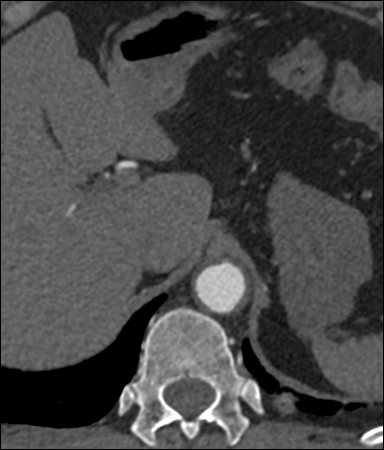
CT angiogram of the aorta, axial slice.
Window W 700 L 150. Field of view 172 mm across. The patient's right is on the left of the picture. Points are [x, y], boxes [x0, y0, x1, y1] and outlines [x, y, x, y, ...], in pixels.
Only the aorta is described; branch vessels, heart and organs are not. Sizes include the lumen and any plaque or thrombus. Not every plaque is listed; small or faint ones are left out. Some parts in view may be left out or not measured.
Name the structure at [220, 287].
Contrast-filled lumen of the aorta.
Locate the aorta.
[194, 257, 248, 312].
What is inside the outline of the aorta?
Contrast-filled lumen: outline [222, 263, 229, 263, 240, 271, 243, 277, 243, 292, 232, 309, 215, 311, 198, 296, 197, 279, 207, 267, 219, 266], 70% of the cross-section. Wall thickening: outline [207, 257, 236, 258, 248, 273, 248, 278, 228, 261, 207, 266, 195, 275, 200, 262], along the anterior wall; [244, 298], on the left posterior side.
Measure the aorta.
26 x 25 mm.
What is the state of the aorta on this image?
Non-enhancing wall thickening beside the lumen.